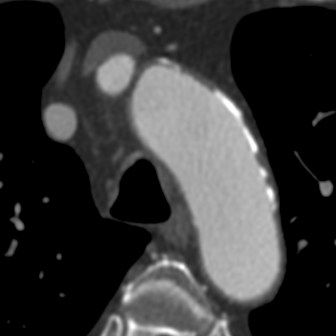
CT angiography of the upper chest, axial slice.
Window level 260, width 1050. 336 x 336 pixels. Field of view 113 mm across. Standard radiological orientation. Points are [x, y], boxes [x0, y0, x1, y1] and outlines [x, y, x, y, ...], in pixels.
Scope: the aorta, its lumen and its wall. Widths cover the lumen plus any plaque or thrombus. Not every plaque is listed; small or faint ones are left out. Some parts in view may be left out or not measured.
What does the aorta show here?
Aortic arch outline [161, 60, 174, 62, 184, 76, 206, 90, 228, 96, 241, 111, 265, 163, 275, 201, 271, 219, 277, 270, 252, 297, 236, 297, 214, 281, 188, 192, 136, 123, 136, 91]: single lumen, without aneurysm or stenosis, seen along its length, about 29 mm in width. Wall calcification: [231, 107]; [270, 193].